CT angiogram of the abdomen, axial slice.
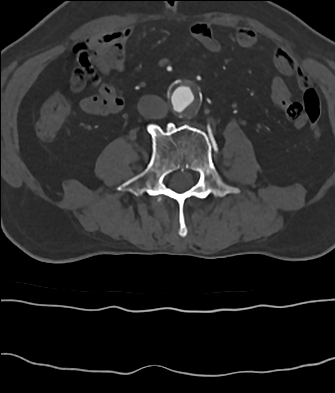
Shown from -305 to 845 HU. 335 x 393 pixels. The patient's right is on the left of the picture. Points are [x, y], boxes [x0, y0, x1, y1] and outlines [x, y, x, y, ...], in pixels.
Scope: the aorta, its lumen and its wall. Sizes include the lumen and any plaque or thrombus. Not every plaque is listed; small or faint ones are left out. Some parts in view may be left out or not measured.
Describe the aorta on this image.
[{"segment": "abdominal aorta", "location": "[166, 80, 201, 118]", "finding": "stenosis", "contrast-filled lumen": "outline [182, 85, 189, 88, 193, 98, 178, 113, 177, 110, 174, 109, 172, 95, 176, 89, 180, 88], 35% of the cross-section, near 510 HU", "non-calcified plaque or thrombus": "[192, 110], along the left posterior wall, about 50 HU"}]